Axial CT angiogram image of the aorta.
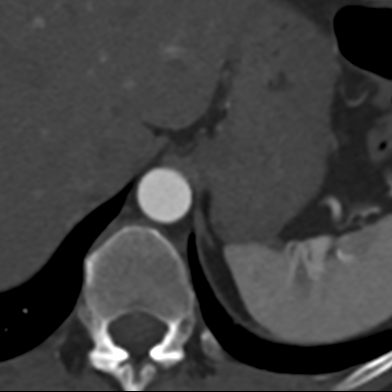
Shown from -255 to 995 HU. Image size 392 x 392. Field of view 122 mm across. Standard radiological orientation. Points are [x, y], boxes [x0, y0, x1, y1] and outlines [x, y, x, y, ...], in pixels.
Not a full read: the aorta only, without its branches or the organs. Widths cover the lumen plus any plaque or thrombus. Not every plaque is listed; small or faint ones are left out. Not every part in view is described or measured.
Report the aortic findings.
Aorta: [138, 168, 191, 221]
- finding: unremarkable
- size: diameter about 17 mm
- contrast-filled lumen: near 610 HU